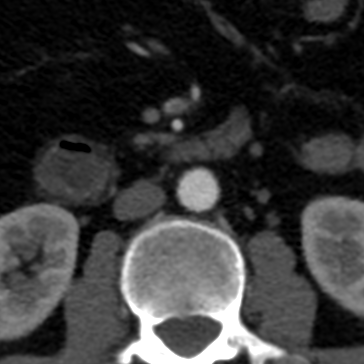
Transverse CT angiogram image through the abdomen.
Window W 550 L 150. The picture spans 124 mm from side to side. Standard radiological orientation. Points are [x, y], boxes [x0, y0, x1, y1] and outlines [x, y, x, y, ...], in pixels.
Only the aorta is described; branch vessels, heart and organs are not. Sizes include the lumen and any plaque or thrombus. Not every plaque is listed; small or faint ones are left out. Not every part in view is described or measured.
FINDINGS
Abdominal aorta outline [193, 171, 206, 171, 215, 182, 215, 199, 202, 210, 195, 210, 180, 199, 180, 182]: no aneurysm, dissection or stenosis, measuring 14 by 12 mm. Contrast-filled lumen: about 250 HU.
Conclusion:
No aneurysm, dissection or stenosis here.